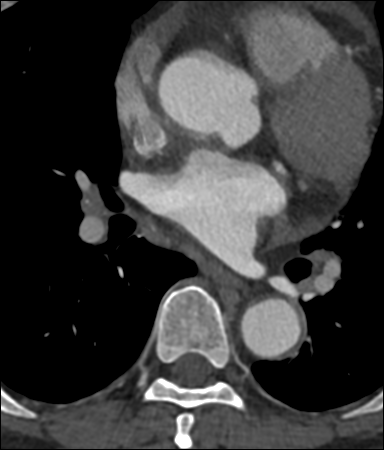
CT angiogram of the chest, axial slice.
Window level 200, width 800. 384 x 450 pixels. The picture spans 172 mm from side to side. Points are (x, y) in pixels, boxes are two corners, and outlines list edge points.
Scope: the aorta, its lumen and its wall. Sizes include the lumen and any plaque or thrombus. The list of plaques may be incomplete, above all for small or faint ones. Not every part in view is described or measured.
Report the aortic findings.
Proximal ascending aorta outline (186, 57) (222, 63) (245, 74) (252, 81) (252, 102) (258, 114) (258, 127) (251, 137) (239, 144) (228, 144) (219, 132) (202, 132) (188, 128) (165, 110) (159, 93) (162, 75) (174, 62): no aneurysm, dissection or stenosis, short axis about 33 mm (oblique cut). Contrast-filled lumen: about 330 HU.
Descending aorta outline (264, 294) (279, 294) (291, 300) (300, 312) (303, 337) (300, 343) (284, 356) (257, 353) (245, 340) (245, 310) (253, 299): single lumen, without aneurysm or stenosis, measuring 29 by 27 mm. Contrast-filled lumen: outline (269, 300) (281, 300) (289, 305) (296, 315) (299, 327) (296, 341) (290, 347) (270, 355) (257, 353) (250, 348) (243, 332) (246, 312), about 310 HU. Non-calcified plaque or thrombus: outline (264, 294) (279, 294) (281, 299) (269, 299) (248, 308) (253, 299), along the anterior wall; (294, 307), on the left anterior side.